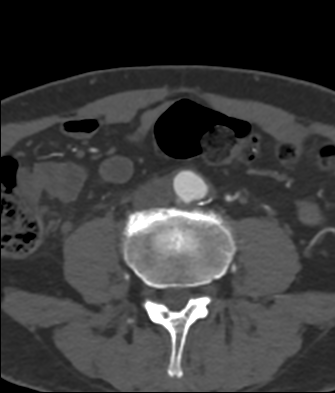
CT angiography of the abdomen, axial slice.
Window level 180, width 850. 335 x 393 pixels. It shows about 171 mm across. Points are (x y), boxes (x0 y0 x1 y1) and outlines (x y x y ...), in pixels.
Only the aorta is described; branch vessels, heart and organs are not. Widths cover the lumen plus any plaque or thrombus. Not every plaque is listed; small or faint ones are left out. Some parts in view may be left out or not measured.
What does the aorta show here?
Abdominal aorta: (174 172 206 202)
- finding: no aneurysm, dissection or stenosis
- size: short axis about 14 mm (oblique cut)